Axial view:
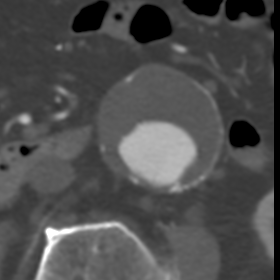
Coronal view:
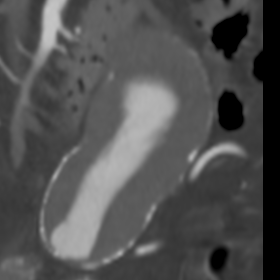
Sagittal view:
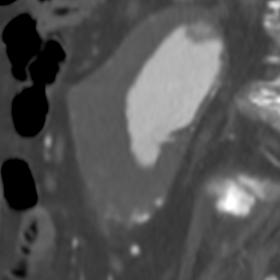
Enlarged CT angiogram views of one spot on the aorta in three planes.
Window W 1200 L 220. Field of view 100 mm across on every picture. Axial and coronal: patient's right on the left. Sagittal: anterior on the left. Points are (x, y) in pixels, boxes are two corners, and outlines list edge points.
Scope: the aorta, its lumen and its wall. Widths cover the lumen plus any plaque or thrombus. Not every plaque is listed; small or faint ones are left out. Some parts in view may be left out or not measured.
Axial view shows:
Abdominal aorta (100, 71)-(224, 190): aneurysmal, 46 x 43 mm. Patent lumen: outline (140, 124) (169, 124) (190, 138) (195, 155) (174, 184) (150, 181) (135, 172) (123, 158) (121, 143), on the posterior side. Non-calcified plaque or thrombus: (146, 183), on the posterior side; (157, 99).
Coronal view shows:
Abdominal aorta (40, 35)-(214, 255): aneurysmal, greatest width here about 41 mm. Patent lumen: (148, 107). Non-calcified plaque or thrombus: (155, 61).
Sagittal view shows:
Abdominal aorta (71, 4)-(226, 224): aneurysmal, up to about 40 mm wide on this picture. Patent lumen: (169, 89). Non-calcified plaque or thrombus: (108, 156); (223, 55).
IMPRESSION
Aneurysm of the abdominal aorta. Non-calcified plaque or thrombus.